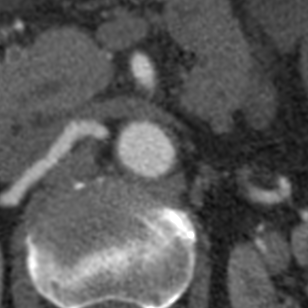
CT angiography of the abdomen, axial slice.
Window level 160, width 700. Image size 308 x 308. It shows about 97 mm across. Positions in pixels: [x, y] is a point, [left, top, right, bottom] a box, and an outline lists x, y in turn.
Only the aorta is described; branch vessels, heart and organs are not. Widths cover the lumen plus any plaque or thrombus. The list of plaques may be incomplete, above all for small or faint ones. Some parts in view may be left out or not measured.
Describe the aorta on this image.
Abdominal aorta: [119, 124, 171, 176]
- finding: single lumen, without aneurysm or stenosis
- size: 18 x 15 mm